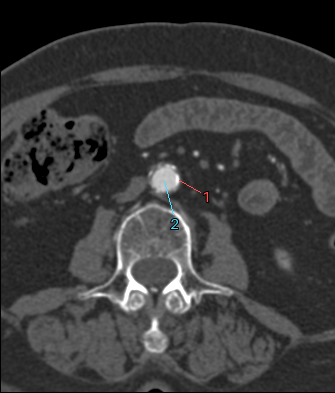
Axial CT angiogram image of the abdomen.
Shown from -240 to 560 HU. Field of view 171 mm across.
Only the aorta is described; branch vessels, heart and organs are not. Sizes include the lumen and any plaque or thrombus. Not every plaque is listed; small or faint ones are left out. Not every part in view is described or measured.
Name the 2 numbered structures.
1. Calcified plaque in the abdominal aorta.
2. Patent lumen of the abdominal aorta.
No aneurysm, dissection or stenosis here. Atherosclerosis, with calcified plaque.